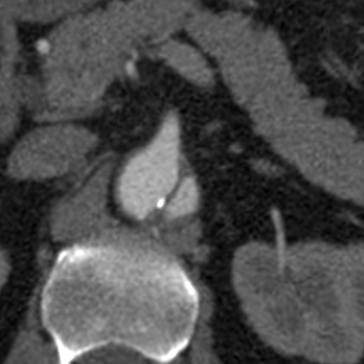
Transverse CT angiography image through the aorta.
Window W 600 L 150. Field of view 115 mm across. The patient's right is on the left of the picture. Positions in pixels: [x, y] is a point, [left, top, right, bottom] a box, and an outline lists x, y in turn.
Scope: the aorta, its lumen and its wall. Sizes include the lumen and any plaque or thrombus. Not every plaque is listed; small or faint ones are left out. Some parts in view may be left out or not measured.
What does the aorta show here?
[{"segment": "aorta", "location": "[119, 156, 195, 214]", "finding": "dissection, with two lumens", "size": "25 x 18 mm", "true lumen": "[145, 178], along the right anterior wall, near 250 HU", "false lumen": "outline [186, 177, 195, 186, 195, 203, 184, 214, 170, 214, 167, 207], on the left posterior side, about 210 HU", "wall calcification": "[160, 203], on the posterior side"}]